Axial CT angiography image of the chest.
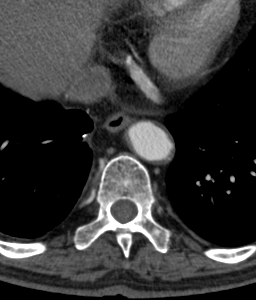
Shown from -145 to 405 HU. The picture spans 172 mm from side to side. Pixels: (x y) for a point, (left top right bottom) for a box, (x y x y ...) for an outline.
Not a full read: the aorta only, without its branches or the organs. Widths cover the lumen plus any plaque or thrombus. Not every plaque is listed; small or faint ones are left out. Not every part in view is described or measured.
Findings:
Descending aorta (127 119 176 165): no aneurysm, dissection or stenosis, short axis about 25 mm (oblique cut). Patent lumen: outline (148 121 161 129 172 144 165 158 157 160 146 159 139 155 133 147 128 134 129 128 139 122). Non-calcified wall material: outline (162 159 166 159 168 162 162 165 154 165 148 162), on the posterior side; outline (168 132 172 135 176 143 176 151 171 160 168 155 173 144 168 138), along the left wall.
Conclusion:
No aneurysm, dissection or stenosis here. Atherosclerosis, with non-calcified plaque or thrombus.